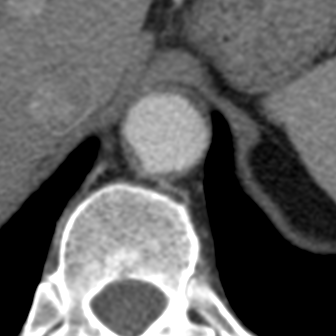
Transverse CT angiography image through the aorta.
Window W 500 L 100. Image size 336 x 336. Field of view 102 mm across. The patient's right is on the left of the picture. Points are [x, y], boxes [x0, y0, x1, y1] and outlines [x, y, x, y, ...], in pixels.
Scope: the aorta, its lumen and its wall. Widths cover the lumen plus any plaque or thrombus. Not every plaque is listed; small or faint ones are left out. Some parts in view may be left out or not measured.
FINDINGS
Aorta outline [149, 95, 191, 99, 205, 115, 209, 126, 207, 151, 182, 176, 158, 178, 140, 169, 126, 150, 124, 126, 129, 110]: not aneurysmal, dissected or narrowed, diameter about 26 mm. Non-calcified wall material: [173, 174], on the posterior side, about 60 HU.
Summary:
No aneurysm, dissection or stenosis here. Non-calcified plaque or thrombus.